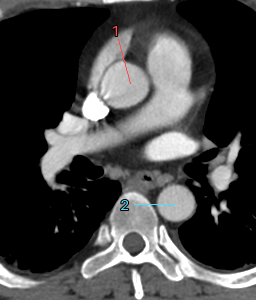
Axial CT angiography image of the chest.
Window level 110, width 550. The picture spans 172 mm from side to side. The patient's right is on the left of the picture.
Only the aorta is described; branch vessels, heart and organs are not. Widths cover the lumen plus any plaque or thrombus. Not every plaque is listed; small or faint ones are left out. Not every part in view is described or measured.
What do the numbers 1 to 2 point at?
1. Lumen of the ascending aorta.
2. Lumen of the descending thoracic aorta.
No aneurysm, dissection or stenosis here.